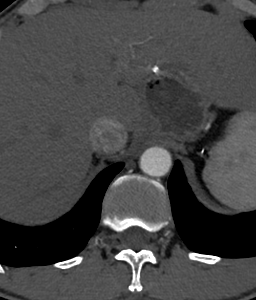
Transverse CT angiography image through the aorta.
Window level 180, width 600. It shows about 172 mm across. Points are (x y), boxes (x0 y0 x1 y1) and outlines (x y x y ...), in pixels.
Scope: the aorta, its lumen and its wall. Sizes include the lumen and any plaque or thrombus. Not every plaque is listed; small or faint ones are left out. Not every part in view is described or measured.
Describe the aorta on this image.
Aorta (141 148 170 175): single lumen, without aneurysm or stenosis, 20 x 19 mm. Lumen: about 260 HU.